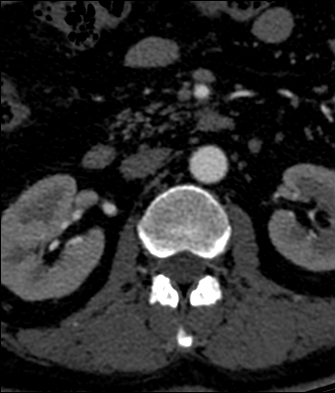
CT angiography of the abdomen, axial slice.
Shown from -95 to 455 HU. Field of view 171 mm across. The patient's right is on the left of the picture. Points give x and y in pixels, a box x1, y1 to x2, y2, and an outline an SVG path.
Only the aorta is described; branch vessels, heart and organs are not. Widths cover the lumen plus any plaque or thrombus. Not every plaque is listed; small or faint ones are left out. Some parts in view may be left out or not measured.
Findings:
Abdominal aorta x1=190 y1=147 x2=226 y2=181: no aneurysm, dissection or stenosis, diameter about 18 mm. Patent lumen: about 280 HU.
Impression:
No aneurysm, dissection or stenosis here.